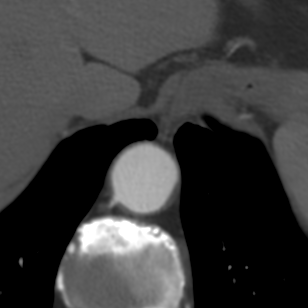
Axial CT angiography image of the aorta.
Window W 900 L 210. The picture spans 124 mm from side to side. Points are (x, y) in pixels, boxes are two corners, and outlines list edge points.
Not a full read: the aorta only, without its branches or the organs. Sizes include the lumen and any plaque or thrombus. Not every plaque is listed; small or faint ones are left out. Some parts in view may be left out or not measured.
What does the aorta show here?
[{"segment": "aorta", "location": "(112, 144)-(178, 213)", "finding": "no aneurysm, dissection or stenosis", "size": "diameter about 27 mm", "non-calcified plaque or thrombus": "outline (176, 182) (178, 189) (173, 201) (163, 208), on the left posterior side, near 40 HU"}]